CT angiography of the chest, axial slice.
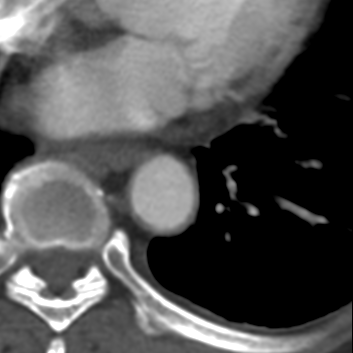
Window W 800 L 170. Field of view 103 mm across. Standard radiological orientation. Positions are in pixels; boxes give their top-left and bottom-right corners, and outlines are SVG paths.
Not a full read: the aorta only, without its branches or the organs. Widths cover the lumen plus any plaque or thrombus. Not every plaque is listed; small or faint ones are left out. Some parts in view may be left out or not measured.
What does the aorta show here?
Descending thoracic aorta: x1=132 y1=158 x2=191 y2=229
- finding: single lumen, without aneurysm or stenosis
- size: 21 x 18 mm